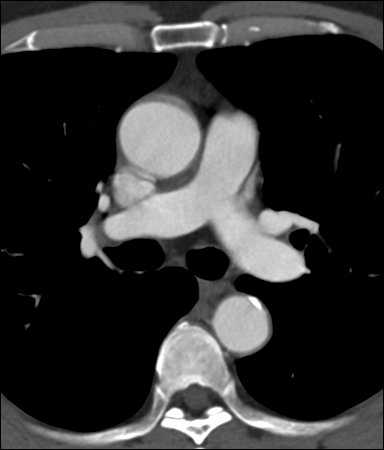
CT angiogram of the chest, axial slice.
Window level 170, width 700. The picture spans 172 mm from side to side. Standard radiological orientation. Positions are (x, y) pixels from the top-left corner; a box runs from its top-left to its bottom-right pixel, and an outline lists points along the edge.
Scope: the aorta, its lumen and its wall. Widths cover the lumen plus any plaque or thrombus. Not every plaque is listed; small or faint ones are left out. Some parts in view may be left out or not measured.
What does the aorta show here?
Ascending aorta outline (147, 104) (163, 104) (176, 108) (191, 119) (197, 129) (198, 142) (192, 157) (174, 173) (151, 171) (137, 164) (125, 152) (122, 143) (123, 122) (134, 108): single lumen, without aneurysm or stenosis, about 33 mm across.
Descending thoracic aorta outline (233, 297) (254, 297) (266, 311) (266, 335) (257, 345) (246, 350) (229, 348) (215, 328) (219, 308): not aneurysmal, dissected or narrowed, diameter about 24 mm. Lumen: about 330 HU. Calcified plaque: (255, 302), on the left anterior side.